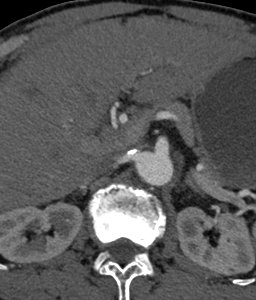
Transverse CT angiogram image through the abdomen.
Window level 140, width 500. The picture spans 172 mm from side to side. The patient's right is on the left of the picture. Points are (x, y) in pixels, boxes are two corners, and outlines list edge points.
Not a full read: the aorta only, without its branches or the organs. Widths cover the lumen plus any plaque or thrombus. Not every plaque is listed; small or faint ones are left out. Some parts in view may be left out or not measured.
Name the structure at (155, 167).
Contrast-filled lumen of the abdominal aorta.
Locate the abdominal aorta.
Outline (144, 151) (157, 151) (169, 157) (172, 164) (172, 175) (166, 183) (161, 185) (151, 184) (139, 175) (135, 162) (138, 155).
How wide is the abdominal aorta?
Diameter about 25 mm.
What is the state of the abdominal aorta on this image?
No aneurysm, dissection or stenosis.
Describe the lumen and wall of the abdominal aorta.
Contrast-filled lumen: near 220 HU.